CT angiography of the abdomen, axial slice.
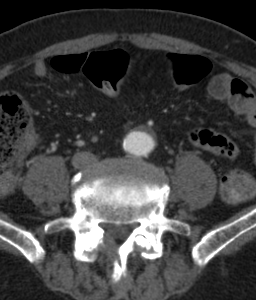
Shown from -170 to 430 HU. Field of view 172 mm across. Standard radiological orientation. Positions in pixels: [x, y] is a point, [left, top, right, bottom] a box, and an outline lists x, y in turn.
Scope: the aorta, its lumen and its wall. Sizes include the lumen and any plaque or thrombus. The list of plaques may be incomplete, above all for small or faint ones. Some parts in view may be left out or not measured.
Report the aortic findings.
Abdominal aorta [123, 126, 156, 155]: single lumen, without aneurysm or stenosis, 24 x 20 mm. Lumen: outline [132, 132, 143, 132, 153, 141, 152, 148, 146, 154, 136, 155, 124, 148, 126, 144, 124, 139], about 270 HU. Non-calcified plaque or thrombus: [149, 131], along the left anterior wall.